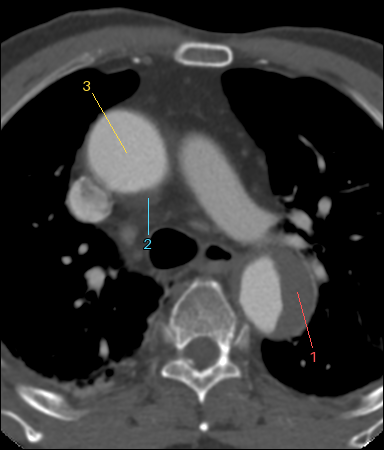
Transverse CT angiography image through the chest.
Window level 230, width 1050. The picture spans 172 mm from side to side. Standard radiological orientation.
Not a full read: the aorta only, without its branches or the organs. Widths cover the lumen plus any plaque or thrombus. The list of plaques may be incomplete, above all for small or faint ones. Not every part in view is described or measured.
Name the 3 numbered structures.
1. Wall thickening in the descending aorta.
2. Non-calcified plaque or thrombus in the ascending aorta.
3. Patent lumen of the ascending aorta.
Non-enhancing wall thickening of the descending aorta. Non-calcified plaque or thrombus.